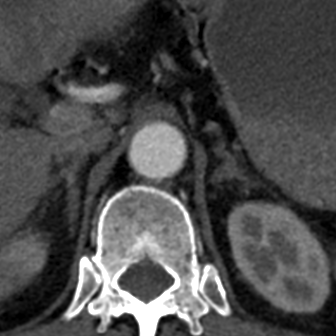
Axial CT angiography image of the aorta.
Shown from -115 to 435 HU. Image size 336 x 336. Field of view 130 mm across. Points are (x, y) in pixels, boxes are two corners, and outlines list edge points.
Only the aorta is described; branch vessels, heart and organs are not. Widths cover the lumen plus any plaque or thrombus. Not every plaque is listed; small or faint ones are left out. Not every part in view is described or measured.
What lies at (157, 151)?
Contrast-filled lumen of the aorta.
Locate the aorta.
Outline (152, 124) (166, 124) (183, 140) (180, 166) (164, 177) (149, 177) (141, 173) (131, 159) (132, 140) (145, 126).
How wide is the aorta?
22 x 21 mm.
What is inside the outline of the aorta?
Contrast-filled lumen: near 250 HU.
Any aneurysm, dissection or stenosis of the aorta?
Single lumen, without aneurysm or stenosis.